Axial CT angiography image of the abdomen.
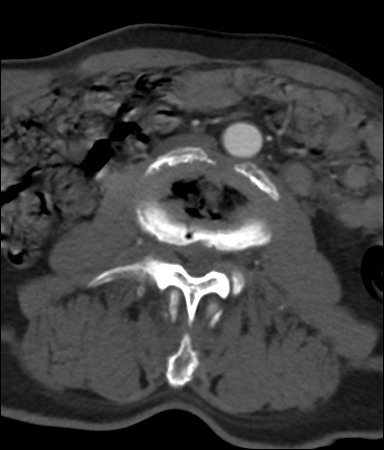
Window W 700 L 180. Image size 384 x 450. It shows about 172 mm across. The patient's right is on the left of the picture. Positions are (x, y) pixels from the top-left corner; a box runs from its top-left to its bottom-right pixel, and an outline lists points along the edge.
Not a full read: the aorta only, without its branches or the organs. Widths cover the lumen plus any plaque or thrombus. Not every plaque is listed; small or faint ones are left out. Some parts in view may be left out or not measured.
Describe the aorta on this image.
Abdominal aorta outline (236, 123) (254, 126) (261, 136) (261, 145) (251, 156) (231, 155) (224, 145) (225, 131): no aneurysm, dissection or stenosis, diameter about 16 mm. Lumen: near 280 HU.